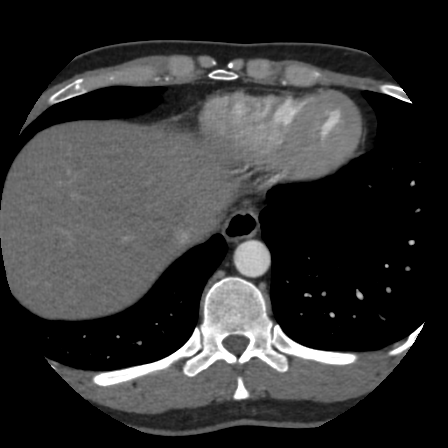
Transverse CT image through the chest.
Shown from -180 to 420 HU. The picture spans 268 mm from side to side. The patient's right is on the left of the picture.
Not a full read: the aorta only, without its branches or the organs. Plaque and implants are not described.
Aortic parts shown: descending thoracic aorta.
Conclusion:
Arterial phase. Attenuation in the aorta is near 270 HU. Normal aorta.